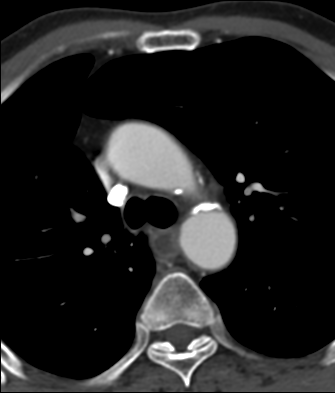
CT angiogram of the upper chest, axial slice.
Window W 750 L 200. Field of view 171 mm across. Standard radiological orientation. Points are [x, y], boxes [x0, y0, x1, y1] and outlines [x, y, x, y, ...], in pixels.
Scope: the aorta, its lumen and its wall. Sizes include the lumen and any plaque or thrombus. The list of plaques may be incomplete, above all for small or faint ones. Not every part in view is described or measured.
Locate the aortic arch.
[106, 123, 199, 195].
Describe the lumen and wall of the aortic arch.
Lumen: near 360 HU. Calcified plaque: [178, 191].
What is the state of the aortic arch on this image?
Not aneurysmal, dissected or narrowed.
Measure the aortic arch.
Seen along its length, about 30 mm in width.
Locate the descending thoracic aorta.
[179, 199, 235, 268].
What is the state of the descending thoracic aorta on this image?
Not aneurysmal, dissected or narrowed.
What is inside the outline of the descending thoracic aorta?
Lumen: near 350 HU. Calcified plaque: [210, 206], along the anterior wall.
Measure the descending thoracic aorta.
Short axis about 28 mm (oblique cut).